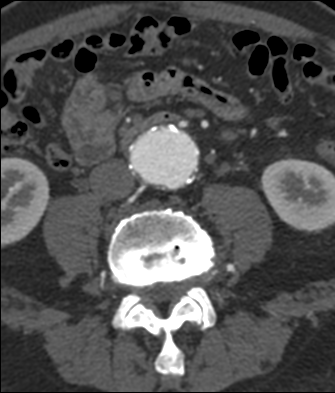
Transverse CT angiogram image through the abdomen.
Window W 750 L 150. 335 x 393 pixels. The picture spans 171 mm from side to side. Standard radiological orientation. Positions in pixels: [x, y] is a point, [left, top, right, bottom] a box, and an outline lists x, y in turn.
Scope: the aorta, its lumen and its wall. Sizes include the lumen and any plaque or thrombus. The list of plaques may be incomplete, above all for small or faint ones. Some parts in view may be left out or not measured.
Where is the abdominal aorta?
[130, 126, 199, 192].
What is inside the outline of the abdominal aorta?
Contrast-filled lumen: about 340 HU. Wall calcification: [131, 166], along the right wall; [153, 129], along the right anterior wall; [172, 127], along the anterior wall; [189, 180], along the left posterior wall.
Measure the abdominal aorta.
37 x 34 mm.
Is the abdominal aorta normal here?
Aneurysm.